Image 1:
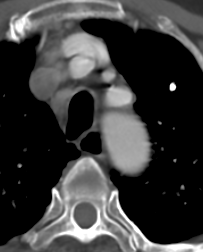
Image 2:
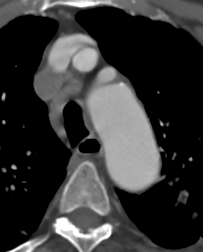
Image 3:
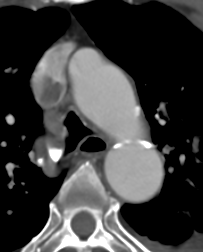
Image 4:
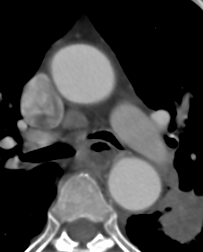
Axial CT angiography series of the aorta from top to bottom.
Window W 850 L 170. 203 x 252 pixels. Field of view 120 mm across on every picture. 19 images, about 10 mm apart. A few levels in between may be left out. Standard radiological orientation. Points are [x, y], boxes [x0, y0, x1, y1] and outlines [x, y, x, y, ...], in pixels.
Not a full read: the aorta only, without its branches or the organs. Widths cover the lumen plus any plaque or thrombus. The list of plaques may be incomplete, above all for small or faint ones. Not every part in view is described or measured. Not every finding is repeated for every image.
Image 3. Aortic arch outline [90, 54, 99, 54, 125, 75, 141, 111, 139, 118, 141, 135, 156, 151, 163, 165, 163, 177, 160, 187, 146, 200, 127, 201, 111, 187, 104, 172, 104, 161, 107, 153, 116, 145, 116, 140, 87, 118, 78, 109, 74, 101, 68, 62, 71, 59]: single lumen, without aneurysm or stenosis, seen along its length, about 33 mm in width. Wall calcification: [119, 145]; [137, 109]; [147, 144].
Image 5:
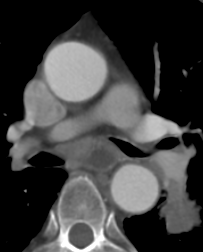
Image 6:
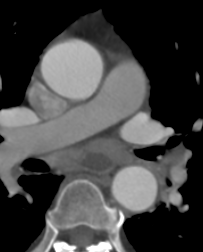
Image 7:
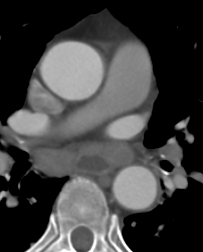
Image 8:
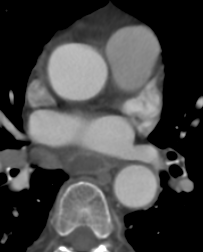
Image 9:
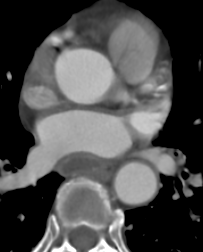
Image 8. Proximal ascending aorta [47, 43, 107, 100]: borderline calibre; not dissected or narrowed, 36 x 34 mm. Descending aorta [113, 165, 158, 207]: no aneurysm, dissection or stenosis, about 26 mm across.
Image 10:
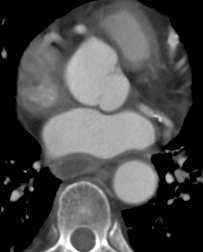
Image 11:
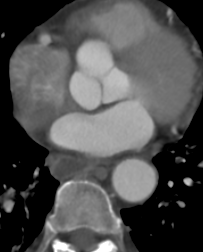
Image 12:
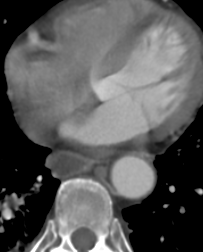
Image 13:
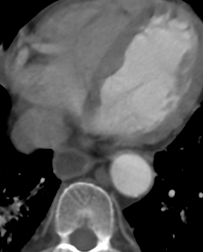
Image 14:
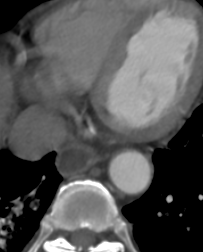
Image 12. Descending aorta [111, 154, 153, 198]: no aneurysm, dissection or stenosis, diameter about 26 mm.
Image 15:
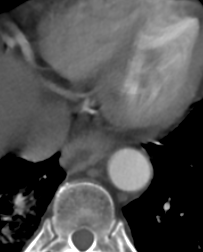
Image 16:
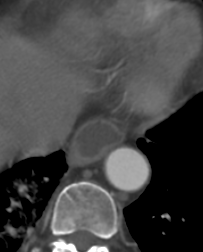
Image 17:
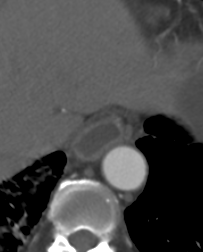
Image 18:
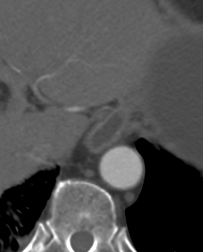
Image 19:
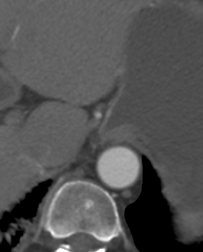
Image 17. Aorta [102, 145, 145, 190]: single lumen, without aneurysm or stenosis, measuring 28 by 25 mm.
Impression:
Mild dilatation of the descending aorta, seen on image 4. Borderline calibre of the ascending aorta, seen from images 4 to 9. No dissection or stenosis on these images. Atherosclerosis, with aortic wall calcification.